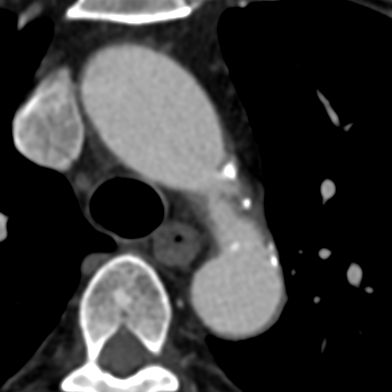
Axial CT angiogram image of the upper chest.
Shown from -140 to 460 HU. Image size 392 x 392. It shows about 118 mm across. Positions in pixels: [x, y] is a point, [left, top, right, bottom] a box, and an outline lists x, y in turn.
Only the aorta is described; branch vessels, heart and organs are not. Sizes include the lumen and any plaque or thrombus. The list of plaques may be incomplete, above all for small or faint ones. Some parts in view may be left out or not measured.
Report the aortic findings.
[{"segment": "aortic arch", "location": "outline [120, 47, 150, 50, 185, 72, 208, 101, 224, 147, 241, 159, 246, 178, 261, 188, 261, 210, 279, 246, 282, 273, 275, 309, 252, 332, 217, 330, 193, 302, 196, 275, 222, 251, 207, 195, 153, 180, 132, 167, 109, 147, 86, 110, 88, 68, 106, 50]", "finding": "not aneurysmal, dissected or narrowed", "size": "cut lengthwise, about 31 mm wide", "contrast-filled lumen": "near 250 HU", "non-calcified wall material": "outline [236, 183, 256, 183, 261, 188, 261, 210, 269, 238, 262, 239, 249, 222, 236, 218, 233, 210, 218, 199, 221, 190, 232, 192]"}]